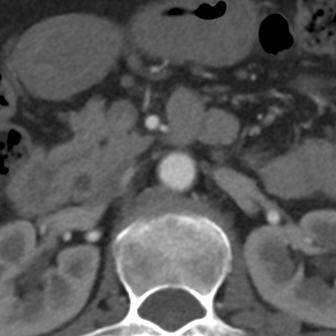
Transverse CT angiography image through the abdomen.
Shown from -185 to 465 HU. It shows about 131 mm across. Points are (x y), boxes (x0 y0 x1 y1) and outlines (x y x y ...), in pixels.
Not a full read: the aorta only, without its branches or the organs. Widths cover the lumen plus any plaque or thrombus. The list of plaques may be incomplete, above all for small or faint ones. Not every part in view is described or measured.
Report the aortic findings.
Abdominal aorta (161 155 191 187): not aneurysmal, dissected or narrowed, measuring 13 by 12 mm.